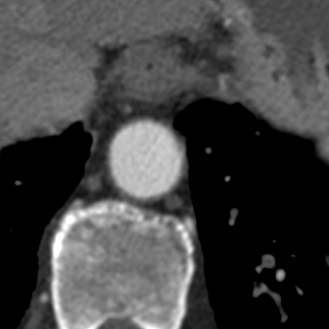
CT angiogram of the aorta, axial slice.
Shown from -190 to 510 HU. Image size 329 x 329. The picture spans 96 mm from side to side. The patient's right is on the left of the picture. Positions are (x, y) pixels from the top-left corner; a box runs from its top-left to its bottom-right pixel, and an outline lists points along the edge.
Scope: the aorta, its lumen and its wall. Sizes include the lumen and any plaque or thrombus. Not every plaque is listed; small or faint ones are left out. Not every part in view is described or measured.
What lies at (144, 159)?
Lumen of the aorta.
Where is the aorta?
Outline (137, 123) (163, 128) (179, 153) (175, 179) (163, 191) (149, 196) (128, 191) (113, 174) (111, 163) (116, 137).
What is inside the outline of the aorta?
Lumen: about 330 HU.
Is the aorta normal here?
Single lumen, without aneurysm or stenosis.
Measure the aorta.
Measuring 22 by 20 mm.